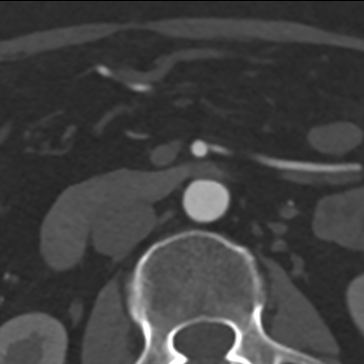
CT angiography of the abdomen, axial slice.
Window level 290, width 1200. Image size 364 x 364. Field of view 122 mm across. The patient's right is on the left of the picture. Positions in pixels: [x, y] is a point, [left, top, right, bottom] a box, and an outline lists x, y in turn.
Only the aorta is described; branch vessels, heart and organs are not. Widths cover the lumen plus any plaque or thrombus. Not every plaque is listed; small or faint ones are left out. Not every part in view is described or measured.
Aorta:
Abdominal aorta [185, 182, 226, 219]: no aneurysm, dissection or stenosis, measuring 14 by 13 mm.
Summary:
No aneurysm, dissection or stenosis here.